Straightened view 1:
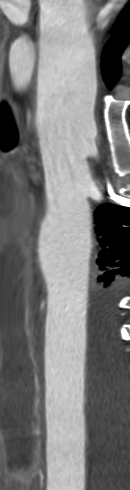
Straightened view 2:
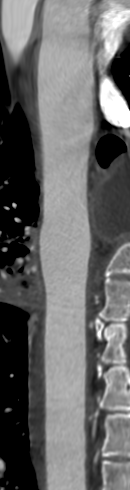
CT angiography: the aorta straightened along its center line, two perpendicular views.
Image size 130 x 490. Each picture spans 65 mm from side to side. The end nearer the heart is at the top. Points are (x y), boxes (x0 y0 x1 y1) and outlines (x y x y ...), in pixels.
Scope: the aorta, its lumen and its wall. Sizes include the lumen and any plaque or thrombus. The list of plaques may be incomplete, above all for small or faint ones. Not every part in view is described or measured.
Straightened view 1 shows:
Aorta from the ascending part to the descending thoracic part (36 0 98 489): single lumen, without aneurysm or stenosis, greatest width here about 30 mm.
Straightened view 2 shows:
Aorta from the ascending part to the descending thoracic part (38 0 94 489): not aneurysmal, dissected or narrowed, greatest width here about 28 mm.
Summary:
No aneurysm, dissection or stenosis here.